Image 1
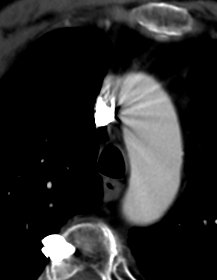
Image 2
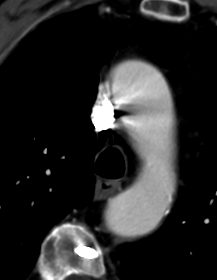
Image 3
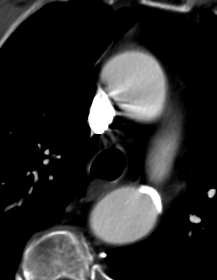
CT angiography of the aorta, axial stack going downward.
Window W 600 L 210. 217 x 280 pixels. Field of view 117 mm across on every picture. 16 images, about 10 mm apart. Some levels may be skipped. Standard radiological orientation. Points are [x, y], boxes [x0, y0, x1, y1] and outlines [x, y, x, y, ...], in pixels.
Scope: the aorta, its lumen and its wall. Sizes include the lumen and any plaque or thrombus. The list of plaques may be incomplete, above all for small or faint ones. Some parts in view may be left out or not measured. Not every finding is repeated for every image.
Image 1. Aortic arch [118, 73, 181, 223]: single lumen, without aneurysm or stenosis, seen along its length, about 30 mm in width.
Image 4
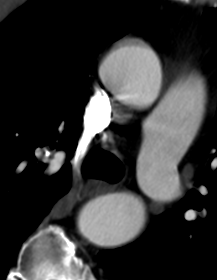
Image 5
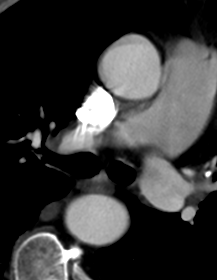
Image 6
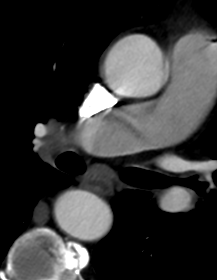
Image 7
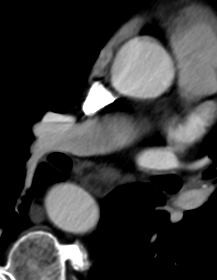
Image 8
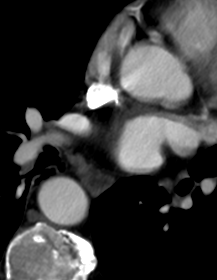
Image 4. Ascending aorta [99, 41, 161, 107]: single lumen, without aneurysm or stenosis, diameter about 34 mm. Descending aorta [78, 193, 144, 246]: single lumen, without aneurysm or stenosis, about 29 mm wide, cut at a slant.
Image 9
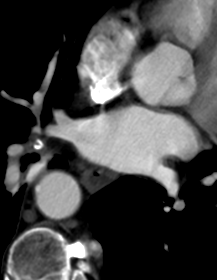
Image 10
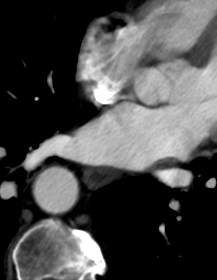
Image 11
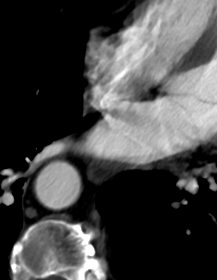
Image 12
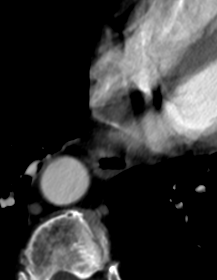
Image 9. Descending aorta [35, 173, 80, 218]: not aneurysmal, dissected or narrowed, measuring 25 by 24 mm.
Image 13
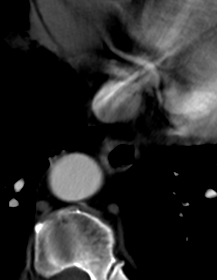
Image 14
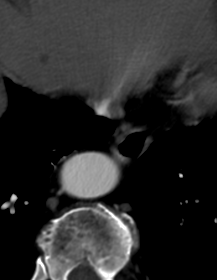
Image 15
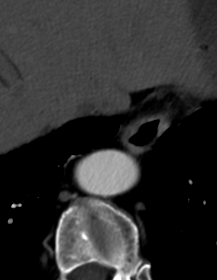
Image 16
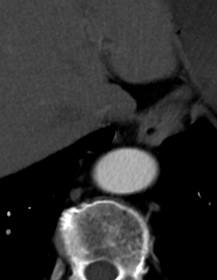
Image 15. Descending aorta [77, 150, 137, 195]: not aneurysmal, dissected or narrowed, about 24 mm wide, cut at a slant.
Summary:
No aneurysm, dissection or stenosis on these images. Atherosclerosis, with calcified plaque.